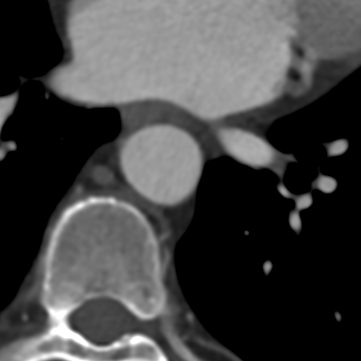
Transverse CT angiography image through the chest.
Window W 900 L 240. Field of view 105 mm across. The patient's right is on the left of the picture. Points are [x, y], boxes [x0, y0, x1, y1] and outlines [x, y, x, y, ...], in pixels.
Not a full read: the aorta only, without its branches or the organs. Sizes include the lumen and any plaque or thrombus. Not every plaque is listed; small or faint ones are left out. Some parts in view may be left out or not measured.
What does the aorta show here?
Descending thoracic aorta: outline [146, 126, 178, 128, 197, 145, 199, 173, 195, 184, 174, 203, 148, 199, 129, 182, 122, 168, 124, 143]
- finding: not aneurysmal, dissected or narrowed
- size: 24 x 22 mm
- patent lumen: about 330 HU